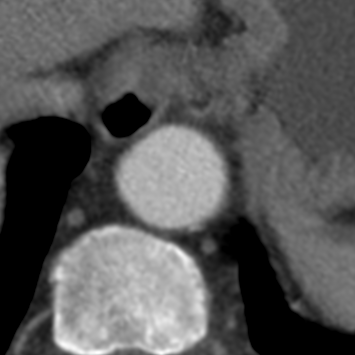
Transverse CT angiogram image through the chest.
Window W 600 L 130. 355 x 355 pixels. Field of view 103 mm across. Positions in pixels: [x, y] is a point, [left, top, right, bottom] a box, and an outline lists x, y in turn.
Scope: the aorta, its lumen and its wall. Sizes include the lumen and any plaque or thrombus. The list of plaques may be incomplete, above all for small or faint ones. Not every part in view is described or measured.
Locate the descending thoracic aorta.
[126, 126, 233, 227].
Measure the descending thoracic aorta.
About 31 mm across.
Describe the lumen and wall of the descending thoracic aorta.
Contrast-filled lumen: about 250 HU. Non-calcified plaque or thrombus: [227, 190], on the left posterior side, about 40 HU.
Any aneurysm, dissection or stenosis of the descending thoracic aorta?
Mildly dilated; no dissection or stenosis.